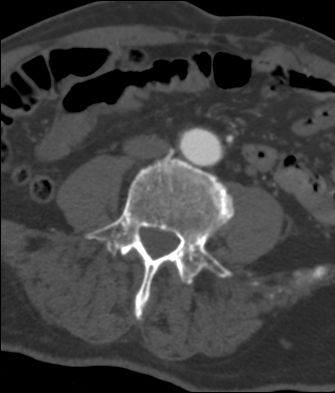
Axial CT angiography image of the abdomen.
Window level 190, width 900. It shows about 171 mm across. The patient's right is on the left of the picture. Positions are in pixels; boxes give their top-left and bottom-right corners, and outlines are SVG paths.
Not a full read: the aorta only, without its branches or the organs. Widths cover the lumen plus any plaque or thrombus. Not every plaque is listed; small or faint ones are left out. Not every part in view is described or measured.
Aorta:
Abdominal aorta outline M193 126L208 128L218 140L220 155L210 164H197L182 159L178 155L176 150L178 134L185 128Z: not aneurysmal, dissected or narrowed, about 20 mm wide, cut at a slant. Lumen: (x=200, y=147), near 390 HU. Non-calcified plaque or thrombus: (x=178, y=144), on the right side, near 80 HU.
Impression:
No aneurysm, dissection or stenosis here. Non-calcified plaque or thrombus.